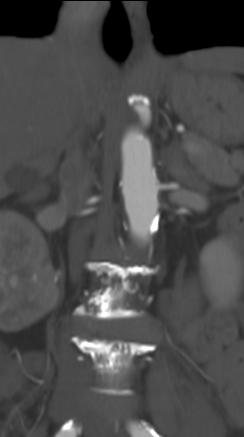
Coronal CT angiography reformat of the abdominal aorta.
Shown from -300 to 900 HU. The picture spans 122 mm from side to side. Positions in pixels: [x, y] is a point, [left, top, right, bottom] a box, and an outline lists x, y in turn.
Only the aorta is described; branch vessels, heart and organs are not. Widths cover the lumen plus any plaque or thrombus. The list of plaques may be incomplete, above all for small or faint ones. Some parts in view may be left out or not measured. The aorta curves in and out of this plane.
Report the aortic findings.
[{"segment": "abdominal aorta", "location": "outline [130, 127, 138, 127, 148, 138, 150, 146, 156, 153, 152, 155, 152, 164, 157, 168, 161, 206, 158, 208, 157, 229, 149, 241, 138, 241, 127, 233, 122, 212, 124, 209, 123, 195, 117, 187, 122, 176, 119, 174, 122, 171, 119, 169, 122, 166, 120, 143]", "finding": "not aneurysmal, dissected or narrowed", "size": "greatest width here about 19 mm", "non-calcified wall material": "[125, 218], about 50 HU", "calcified plaque": "[155, 224]"}]